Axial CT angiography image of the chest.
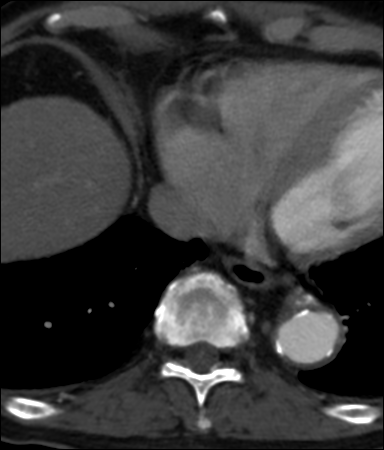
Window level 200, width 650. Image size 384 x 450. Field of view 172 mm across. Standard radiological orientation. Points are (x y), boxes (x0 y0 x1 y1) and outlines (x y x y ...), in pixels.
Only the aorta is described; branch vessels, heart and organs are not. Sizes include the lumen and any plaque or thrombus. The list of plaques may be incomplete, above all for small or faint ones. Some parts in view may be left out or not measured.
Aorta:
Descending thoracic aorta outline (297 293 310 293 319 305 332 311 341 324 342 344 339 352 334 357 311 366 294 365 280 354 273 344 273 323 276 315 293 303): wider than usual, about 31 mm across. Patent lumen: outline (308 312 332 318 336 325 336 334 332 347 324 356 311 362 303 362 283 353 279 332 293 318 303 317), about 290 HU. Non-calcified plaque or thrombus: outline (288 306 292 306 289 312 290 320 279 329 278 334 273 334 276 315), on the right anterior side; outline (315 305 323 306 327 311 323 314 310 311), on the left anterior side; outline (338 330 342 331 342 344 339 352 335 353 333 344), on the left side. Calcified plaque: (279 349), along the right posterior wall; (303 313), along the anterior wall; (329 352), along the left posterior wall.
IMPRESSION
Mild dilatation of the descending thoracic aorta. Calcified plaque and non-calcified plaque or thrombus.